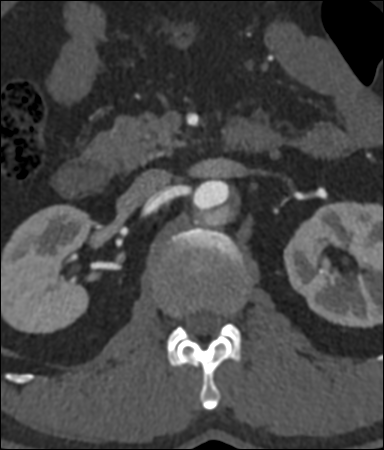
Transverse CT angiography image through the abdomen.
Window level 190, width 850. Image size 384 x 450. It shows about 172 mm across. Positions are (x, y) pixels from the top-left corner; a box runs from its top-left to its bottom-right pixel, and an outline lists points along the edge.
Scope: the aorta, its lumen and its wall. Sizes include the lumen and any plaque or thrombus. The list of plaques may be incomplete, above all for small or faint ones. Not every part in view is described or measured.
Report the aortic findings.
Abdominal aorta (192, 180)-(240, 225): dissected, with a true and a false lumen, 22 x 20 mm. True lumen: (211, 194), on the right anterior side, near 430 HU. False lumen: (216, 218), on the posterior side, near 210 HU. Non-calcified plaque or thrombus: (199, 215), on the right posterior side; outline (229, 186) (236, 189) (240, 206) (236, 216) (230, 221) (225, 221) (228, 207) (223, 206) (223, 203) (230, 195), on the left side.